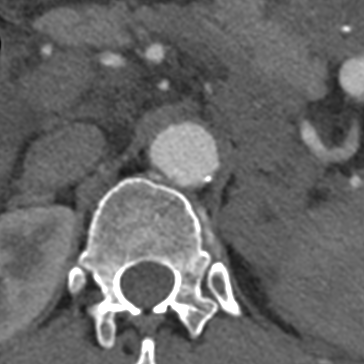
Axial CT angiography image of the aorta.
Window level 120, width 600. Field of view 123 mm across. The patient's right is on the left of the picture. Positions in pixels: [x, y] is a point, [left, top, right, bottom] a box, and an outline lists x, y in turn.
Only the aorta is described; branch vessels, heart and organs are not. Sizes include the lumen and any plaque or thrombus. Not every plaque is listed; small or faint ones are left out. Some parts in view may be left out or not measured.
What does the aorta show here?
Aorta [151, 122, 215, 185]: not aneurysmal, dissected or narrowed, about 22 mm across. Calcified plaque: [208, 178], along the left posterior wall.